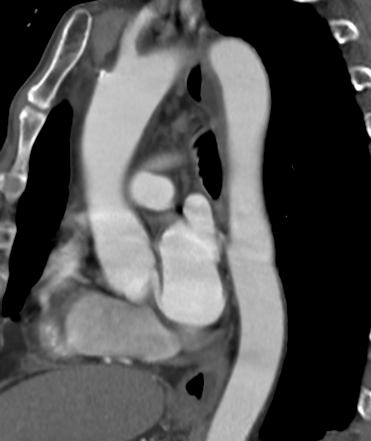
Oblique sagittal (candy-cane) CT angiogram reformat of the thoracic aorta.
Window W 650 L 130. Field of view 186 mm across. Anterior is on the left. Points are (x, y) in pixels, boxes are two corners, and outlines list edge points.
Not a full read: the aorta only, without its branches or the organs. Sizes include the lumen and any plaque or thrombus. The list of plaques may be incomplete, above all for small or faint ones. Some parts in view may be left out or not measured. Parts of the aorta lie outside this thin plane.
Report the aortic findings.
Ascending aorta outline (167, 51) (170, 55) (174, 53) (176, 69) (169, 86) (148, 115) (120, 174) (119, 191) (124, 204) (90, 207) (83, 140) (95, 94) (96, 76) (114, 68) (123, 58) (166, 55): single lumen, without aneurysm or stenosis, greatest width here about 30 mm.
Aorta from the arch to the diaphragm outline (227, 40) (241, 43) (250, 50) (264, 75) (266, 111) (255, 149) (255, 188) (270, 244) (270, 265) (281, 304) (282, 331) (273, 378) (243, 440) (208, 440) (238, 363) (243, 330) (228, 254) (233, 245) (231, 187) (234, 161) (224, 86) (210, 56) (213, 47): no aneurysm, dissection or stenosis, greatest width here about 21 mm.